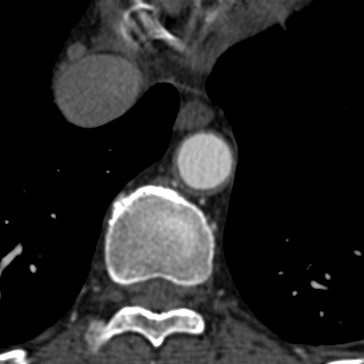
Transverse CT angiogram image through the aorta.
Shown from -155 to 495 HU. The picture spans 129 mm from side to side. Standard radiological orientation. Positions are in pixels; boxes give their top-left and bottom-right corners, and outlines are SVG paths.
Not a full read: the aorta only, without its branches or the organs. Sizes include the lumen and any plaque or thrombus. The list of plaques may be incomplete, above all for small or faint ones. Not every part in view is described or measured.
Aorta:
Aorta outline M194 135H214L229 150V173L213 187L197 189L189 185L179 171V150Z: not aneurysmal, dissected or narrowed, measuring 20 by 19 mm.
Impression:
No aneurysm, dissection or stenosis here.